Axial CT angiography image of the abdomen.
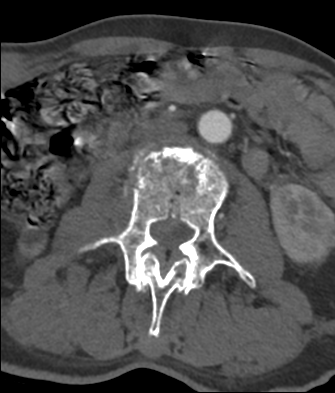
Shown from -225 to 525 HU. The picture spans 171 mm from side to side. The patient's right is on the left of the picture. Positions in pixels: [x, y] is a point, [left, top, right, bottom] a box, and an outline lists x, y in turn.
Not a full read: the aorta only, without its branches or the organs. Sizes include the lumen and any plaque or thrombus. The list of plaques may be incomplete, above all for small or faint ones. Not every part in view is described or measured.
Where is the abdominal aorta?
[198, 110, 231, 142].
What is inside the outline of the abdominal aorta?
Patent lumen: near 290 HU.
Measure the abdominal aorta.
Diameter about 17 mm.
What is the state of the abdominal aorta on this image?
Single lumen, without aneurysm or stenosis.